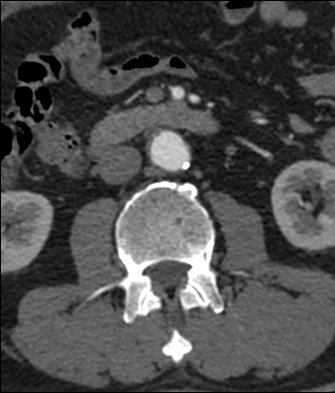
Transverse CT angiography image through the abdomen.
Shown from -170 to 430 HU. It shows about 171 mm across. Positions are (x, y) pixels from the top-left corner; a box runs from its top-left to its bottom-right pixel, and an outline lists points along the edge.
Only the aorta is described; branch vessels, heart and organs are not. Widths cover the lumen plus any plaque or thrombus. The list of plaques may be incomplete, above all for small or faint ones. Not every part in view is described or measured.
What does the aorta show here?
Abdominal aorta (147, 131)-(188, 171): single lumen, without aneurysm or stenosis, measuring 24 by 19 mm. Non-calcified wall material: (149, 144), on the right anterior side. Calcified plaque: (186, 165), on the left posterior side.